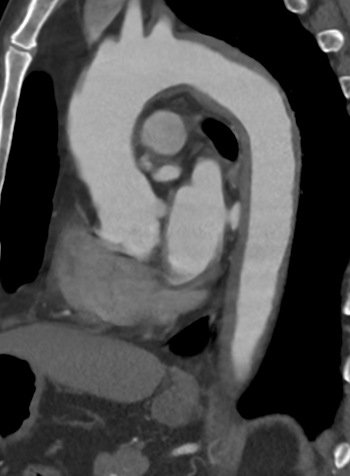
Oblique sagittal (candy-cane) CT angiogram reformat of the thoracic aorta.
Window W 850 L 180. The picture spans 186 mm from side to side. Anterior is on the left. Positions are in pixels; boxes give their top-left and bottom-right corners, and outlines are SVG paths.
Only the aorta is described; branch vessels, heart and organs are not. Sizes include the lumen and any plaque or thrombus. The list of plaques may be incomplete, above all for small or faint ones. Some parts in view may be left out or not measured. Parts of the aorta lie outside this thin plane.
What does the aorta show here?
Ascending aorta outline M69 119L133 124L130 143L134 163L147 180L151 191L164 204V213L157 218V224L101 223L91 189L80 174L78 162L70 146Z: single lumen, without dissection or stenosis; this cut does not show the true width, only partly in this plane.
Aorta from the arch to the descending thoracic part x1=69 y1=5 x2=299 y2=399: non-enhancing wall thickening beside the lumen, greatest width here about 39 mm. Lumen: outline M162 20L177 40L203 45L265 78L277 88L290 119V232L271 309L243 371L234 365L232 343L250 220L252 158L244 125L184 82L146 100L134 123L69 117L85 72L100 60V45L106 39L117 43L122 30L133 27L147 37Z. Wall thickening: (x=162, y=13); (x=223, y=49); (x=229, y=328).